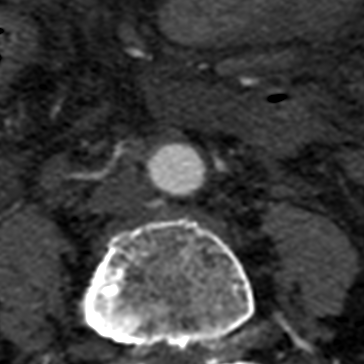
Transverse CT angiography image through the abdomen.
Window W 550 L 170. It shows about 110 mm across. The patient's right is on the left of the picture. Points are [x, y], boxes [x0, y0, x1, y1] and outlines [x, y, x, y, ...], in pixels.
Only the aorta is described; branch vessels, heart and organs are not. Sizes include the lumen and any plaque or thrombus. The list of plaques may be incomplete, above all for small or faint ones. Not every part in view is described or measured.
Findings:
Abdominal aorta [150, 145, 202, 193]: single lumen, without aneurysm or stenosis, measuring 16 by 15 mm. Patent lumen: near 250 HU.
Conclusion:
No aneurysm, dissection or stenosis here.